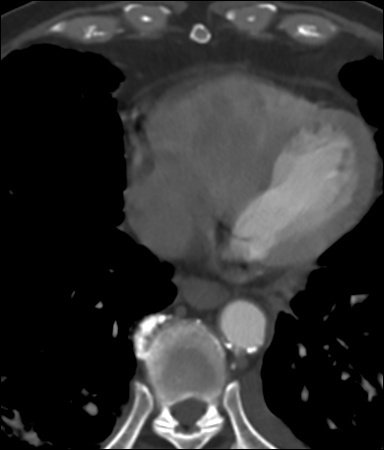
CT angiography of the chest, axial slice.
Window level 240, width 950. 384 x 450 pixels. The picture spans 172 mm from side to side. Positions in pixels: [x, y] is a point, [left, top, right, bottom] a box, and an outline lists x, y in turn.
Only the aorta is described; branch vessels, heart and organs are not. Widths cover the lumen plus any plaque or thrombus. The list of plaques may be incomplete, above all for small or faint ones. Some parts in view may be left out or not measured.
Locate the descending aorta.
[219, 300, 270, 353].
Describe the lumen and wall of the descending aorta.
Patent lumen: near 370 HU. Calcified plaque: [229, 345], on the right posterior side; [250, 350], on the left posterior side.
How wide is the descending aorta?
About 24 mm across.
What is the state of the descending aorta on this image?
Single lumen, without aneurysm or stenosis.